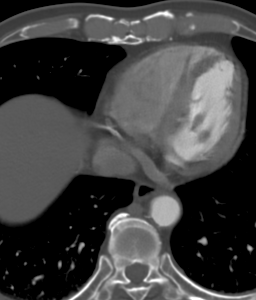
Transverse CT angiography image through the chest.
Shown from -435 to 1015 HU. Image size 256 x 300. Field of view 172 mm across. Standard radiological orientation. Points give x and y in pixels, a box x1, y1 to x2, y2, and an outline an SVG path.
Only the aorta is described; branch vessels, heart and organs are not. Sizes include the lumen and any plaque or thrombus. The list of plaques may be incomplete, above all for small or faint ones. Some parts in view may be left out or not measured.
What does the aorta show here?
Descending thoracic aorta outline M162 195L172 197L179 206L178 217L173 223L167 226H159L150 216L152 200Z: single lumen, without aneurysm or stenosis, measuring 22 by 20 mm.